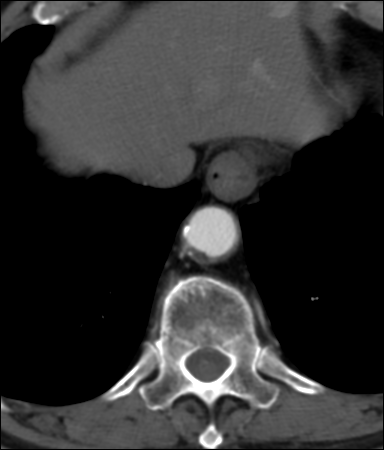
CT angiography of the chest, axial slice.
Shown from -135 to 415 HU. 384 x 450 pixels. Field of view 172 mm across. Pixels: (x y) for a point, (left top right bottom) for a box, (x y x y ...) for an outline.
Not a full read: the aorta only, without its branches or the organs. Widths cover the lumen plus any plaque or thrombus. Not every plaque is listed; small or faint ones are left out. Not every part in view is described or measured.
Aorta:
Descending aorta outline (204 204 224 207 239 224 239 245 236 251 221 263 204 264 194 260 183 248 180 240 180 228 185 217 193 209): not aneurysmal, dissected or narrowed, diameter about 27 mm. Patent lumen: outline (209 207 224 210 234 225 234 241 231 247 218 255 207 254 189 245 186 239 189 222 195 213). Non-calcified wall material: (185 245), on the right posterior side; outline (236 227 240 228 239 245 227 260 217 264 204 264 192 258 193 249 211 257 228 251 236 240), on the posterior side. Wall calcification: (186 229), on the right side.
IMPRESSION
No aneurysm, dissection or stenosis here. Atherosclerosis, with calcified plaque and non-calcified plaque or thrombus.